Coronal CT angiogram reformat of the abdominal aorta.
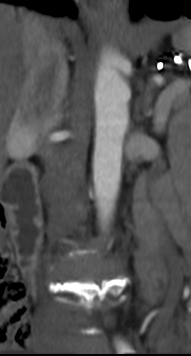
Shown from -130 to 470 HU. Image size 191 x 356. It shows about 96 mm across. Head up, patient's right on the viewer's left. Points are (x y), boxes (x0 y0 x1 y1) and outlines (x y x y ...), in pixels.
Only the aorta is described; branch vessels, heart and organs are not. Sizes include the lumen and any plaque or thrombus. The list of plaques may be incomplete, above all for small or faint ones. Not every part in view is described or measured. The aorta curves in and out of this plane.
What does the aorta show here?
Abdominal aorta outline (103 53 116 53 118 72 127 91 127 124 120 144 119 180 107 217 101 217 93 179 96 149 95 88): not aneurysmal, dissected or narrowed, up to about 16 mm wide on this picture.